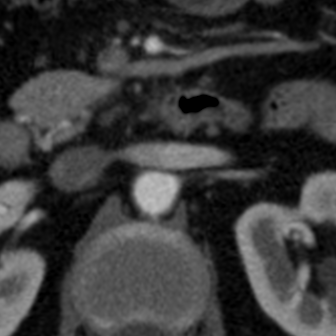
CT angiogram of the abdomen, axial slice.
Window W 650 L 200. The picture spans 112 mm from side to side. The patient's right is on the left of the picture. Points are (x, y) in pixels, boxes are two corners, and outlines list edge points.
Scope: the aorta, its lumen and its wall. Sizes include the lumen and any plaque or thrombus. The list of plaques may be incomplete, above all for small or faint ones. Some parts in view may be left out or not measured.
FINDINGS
Abdominal aorta (135, 173)-(175, 213): normal, measuring 14 by 14 mm.
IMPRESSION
Normal aorta here.